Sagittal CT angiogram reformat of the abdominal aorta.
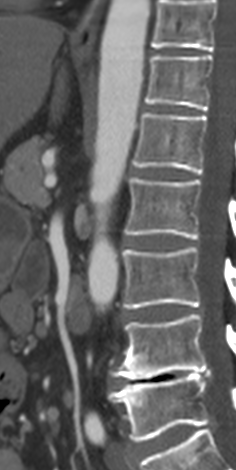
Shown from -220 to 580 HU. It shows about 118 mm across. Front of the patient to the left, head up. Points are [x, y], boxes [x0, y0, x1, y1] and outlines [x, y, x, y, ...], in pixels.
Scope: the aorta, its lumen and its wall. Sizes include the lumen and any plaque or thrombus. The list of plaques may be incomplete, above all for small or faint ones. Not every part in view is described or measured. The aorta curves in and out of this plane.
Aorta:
Aorta from the descending thoracic part to the abdominal part outline [117, 0, 149, 0, 149, 15, 135, 126, 119, 184, 105, 209, 112, 230, 106, 239, 118, 262, 117, 282, 110, 301, 97, 304, 89, 290, 88, 267, 96, 237, 104, 232, 97, 230, 97, 209, 91, 199, 92, 170, 96, 161, 100, 70, 114, 50, 118, 37]: no aneurysm, dissection or stenosis, up to about 21 mm wide on this picture. Non-calcified wall material: [108, 229], about 80 HU.
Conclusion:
No aneurysm, dissection or stenosis here. Atherosclerosis, with non-calcified plaque or thrombus.